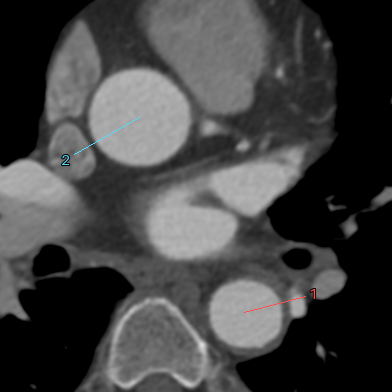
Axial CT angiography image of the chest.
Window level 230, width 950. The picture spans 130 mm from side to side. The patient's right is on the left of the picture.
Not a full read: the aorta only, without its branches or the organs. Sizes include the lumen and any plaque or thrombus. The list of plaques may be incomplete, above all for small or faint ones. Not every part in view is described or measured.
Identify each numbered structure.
1. Patent lumen of the descending thoracic aorta.
2. Patent lumen of the proximal ascending aorta.
No aneurysm, dissection or stenosis here.